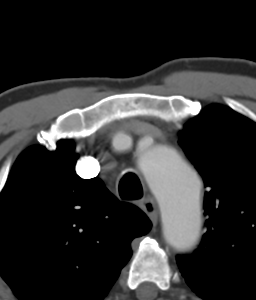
CT angiogram of the upper chest, axial slice.
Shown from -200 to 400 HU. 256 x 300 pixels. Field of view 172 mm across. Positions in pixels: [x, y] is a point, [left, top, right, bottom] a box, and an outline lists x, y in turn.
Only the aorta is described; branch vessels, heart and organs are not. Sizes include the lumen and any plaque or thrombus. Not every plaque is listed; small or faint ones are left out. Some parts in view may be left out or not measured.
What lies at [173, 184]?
Contrast-filled lumen of the aortic arch.
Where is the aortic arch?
[139, 147, 206, 253].
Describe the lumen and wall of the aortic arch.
Contrast-filled lumen: about 210 HU. Non-calcified wall material: outline [200, 186, 203, 187, 206, 201, 206, 213, 202, 224, 200, 241, 189, 253, 180, 253, 167, 244, 170, 243, 177, 248, 185, 248, 190, 246, 197, 238, 200, 228], about 40 HU.
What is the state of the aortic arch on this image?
No aneurysm, dissection or stenosis.
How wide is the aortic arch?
Cut lengthwise, about 31 mm wide.